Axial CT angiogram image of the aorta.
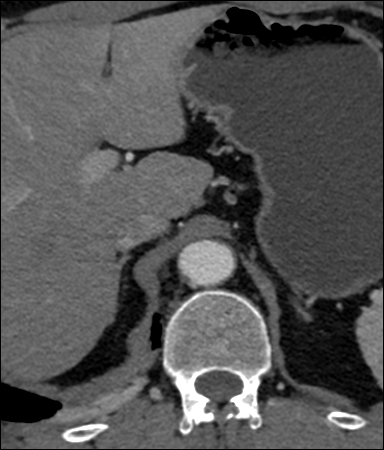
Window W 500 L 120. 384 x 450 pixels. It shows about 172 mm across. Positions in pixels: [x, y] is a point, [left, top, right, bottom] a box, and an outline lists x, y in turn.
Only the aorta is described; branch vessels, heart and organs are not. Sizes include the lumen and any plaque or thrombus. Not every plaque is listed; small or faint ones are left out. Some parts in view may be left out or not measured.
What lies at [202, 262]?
Lumen of the aorta.
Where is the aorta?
[180, 242, 231, 284].
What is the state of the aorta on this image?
No aneurysm, dissection or stenosis.
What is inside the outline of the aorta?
Lumen: near 210 HU.
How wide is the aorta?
24 x 19 mm.